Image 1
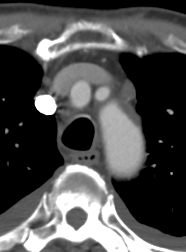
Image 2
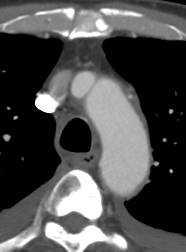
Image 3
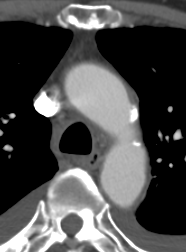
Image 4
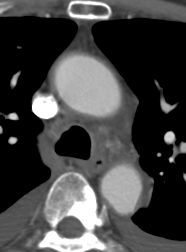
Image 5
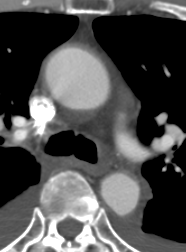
Consecutive axial CT angiography images running from head to feet.
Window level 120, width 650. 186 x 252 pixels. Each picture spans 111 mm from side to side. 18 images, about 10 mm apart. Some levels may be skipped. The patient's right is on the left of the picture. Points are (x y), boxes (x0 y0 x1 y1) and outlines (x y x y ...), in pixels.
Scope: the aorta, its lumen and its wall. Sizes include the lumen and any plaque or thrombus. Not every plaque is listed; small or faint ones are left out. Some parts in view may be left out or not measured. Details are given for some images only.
Image 5. Ascending aorta (46 48 107 108): borderline calibre; not dissected or narrowed, about 37 mm across. Descending aorta (101 174 137 214): single lumen, without aneurysm or stenosis, measuring 25 by 20 mm.
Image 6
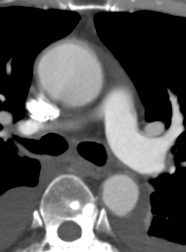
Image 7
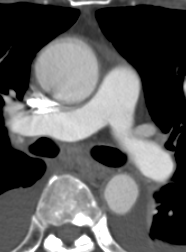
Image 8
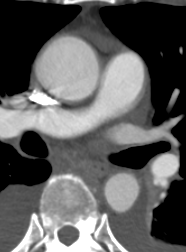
Image 6. Ascending aorta (40 43 100 103): borderline calibre; not dissected or narrowed, 39 x 34 mm. Descending aorta (104 175 136 214): not aneurysmal, dissected or narrowed, 24 x 20 mm.
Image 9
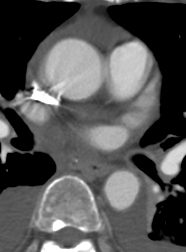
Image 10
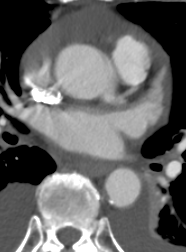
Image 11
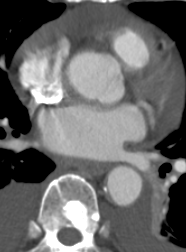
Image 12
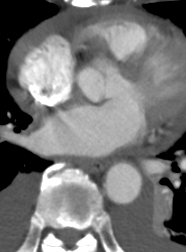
Image 10. Proximal ascending aorta (56 45 107 98): no dissection or stenosis seen; the true width is hard to judge on this cut, short axis about 30 mm (oblique cut). Descending aorta (104 170 138 205): not aneurysmal, dissected or narrowed, about 22 mm across. Wall calcification: (111 201), on the right posterior side.
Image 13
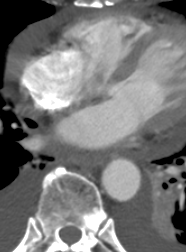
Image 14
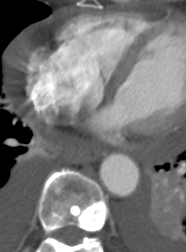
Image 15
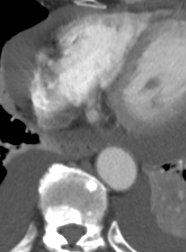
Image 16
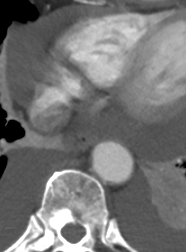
Image 16. Aorta (93 143 131 181): no aneurysm, dissection or stenosis, 25 x 21 mm.
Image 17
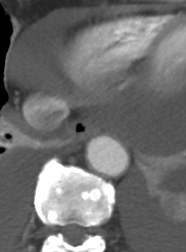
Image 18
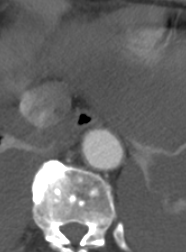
Image 18. Aorta (83 130 121 168): no aneurysm, dissection or stenosis, measuring 24 by 21 mm.
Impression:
Borderline calibre of the ascending aorta, seen from images 5 to 9. No dissection or stenosis on these images. Atherosclerosis, with calcified and non-calcified wall material.